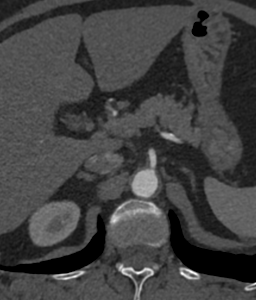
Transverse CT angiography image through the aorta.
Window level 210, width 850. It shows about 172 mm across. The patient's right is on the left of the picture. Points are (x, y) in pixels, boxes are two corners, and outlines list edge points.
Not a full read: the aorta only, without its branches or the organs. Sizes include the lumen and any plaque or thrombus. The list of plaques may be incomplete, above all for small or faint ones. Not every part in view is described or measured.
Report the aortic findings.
[{"segment": "aorta", "location": "(130, 162)-(161, 196)", "finding": "single lumen, without aneurysm or stenosis", "size": "about 22 mm across", "lumen": "outline (147, 169) (152, 169) (154, 171) (157, 180) (156, 187) (149, 196) (138, 195) (134, 192) (132, 183) (138, 172)", "non-calcified wall material": "(148, 165), on the anterior side; (159, 184), along the left wall"}]